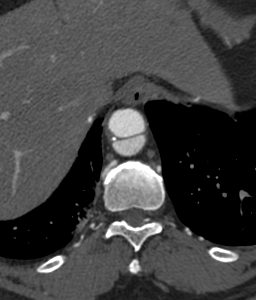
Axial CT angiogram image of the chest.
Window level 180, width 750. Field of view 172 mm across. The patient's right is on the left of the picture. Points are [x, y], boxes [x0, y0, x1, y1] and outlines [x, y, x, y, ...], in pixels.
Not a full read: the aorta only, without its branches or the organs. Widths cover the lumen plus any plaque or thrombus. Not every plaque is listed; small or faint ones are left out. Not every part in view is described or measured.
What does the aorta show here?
Descending aorta [107, 108, 145, 155]: dissection, with two lumens, 33 x 26 mm. True lumen: outline [143, 136, 145, 137, 144, 144, 135, 154, 131, 155, 122, 155, 118, 153, 111, 141, 115, 139, 130, 140], along the posterior wall. False lumen: outline [127, 108, 136, 110, 142, 116, 145, 123, 145, 130, 141, 133, 143, 135, 130, 139, 114, 137, 108, 129, 109, 118, 115, 111], along the anterior wall, about 400 HU.